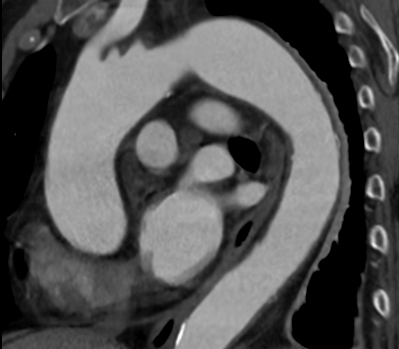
CT angiography, oblique sagittal view along the aortic arch.
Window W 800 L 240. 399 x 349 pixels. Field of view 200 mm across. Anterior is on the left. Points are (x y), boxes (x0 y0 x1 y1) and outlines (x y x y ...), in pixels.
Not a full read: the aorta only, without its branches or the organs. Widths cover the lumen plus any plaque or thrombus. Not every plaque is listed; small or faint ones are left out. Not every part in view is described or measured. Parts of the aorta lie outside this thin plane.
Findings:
Aorta from the ascending part to the descending thoracic part (46 19 341 348): dilated in the arch, greatest width here about 40 mm. Non-calcified wall material: outline (263 303 266 304 264 310 250 328 242 332 234 344 223 348); outline (277 39 291 49 297 50 308 67 306 70 315 77 320 92 314 90 298 64 276 42); outline (323 96 329 102 332 118 336 122 337 132 335 133 321 101). Wall calcification: (180 335).
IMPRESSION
Dilatation of the aortic arch. Atherosclerosis, with calcified and non-calcified wall material.